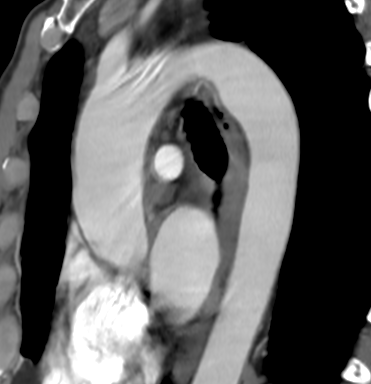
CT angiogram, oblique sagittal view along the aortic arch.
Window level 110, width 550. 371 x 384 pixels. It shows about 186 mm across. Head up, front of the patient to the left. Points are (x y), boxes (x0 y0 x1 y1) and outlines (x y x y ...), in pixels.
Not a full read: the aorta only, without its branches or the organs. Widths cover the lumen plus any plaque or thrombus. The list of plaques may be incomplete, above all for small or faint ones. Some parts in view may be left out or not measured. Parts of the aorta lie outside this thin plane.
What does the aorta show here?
Aorta from the ascending part to the diaphragm outline (208 45 246 50 265 66 289 101 296 138 288 228 235 383 194 383 230 287 253 159 244 125 214 81 194 74 177 82 150 128 140 172 145 252 96 252 74 204 78 131 98 79 139 60 171 53 180 58): not aneurysmal, dissected or narrowed, up to about 34 mm wide on this picture.